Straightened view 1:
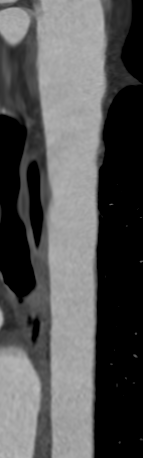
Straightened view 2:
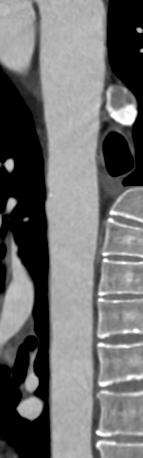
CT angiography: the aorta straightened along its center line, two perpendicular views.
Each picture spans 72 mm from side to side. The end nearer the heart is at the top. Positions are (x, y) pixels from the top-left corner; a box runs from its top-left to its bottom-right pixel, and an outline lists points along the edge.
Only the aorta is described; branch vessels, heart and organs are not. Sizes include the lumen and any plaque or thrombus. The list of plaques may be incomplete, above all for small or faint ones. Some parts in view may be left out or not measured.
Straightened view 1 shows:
[{"segment": "aorta from the ascending part to the descending thoracic part", "location": "outline (41, 0) (100, 0) (104, 23) (102, 69) (105, 87) (99, 104) (101, 119) (98, 130) (99, 141) (94, 159) (96, 231) (92, 265) (94, 329) (91, 372) (91, 457) (52, 456) (50, 346) (52, 306) (48, 260) (48, 213) (52, 195) (38, 81) (37, 11)", "finding": "single lumen, without aneurysm or stenosis", "size": "up to about 33 mm wide on this picture"}]
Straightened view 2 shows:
[{"segment": "aorta from the ascending part to the descending thoracic part", "location": "outline (33, 0) (101, 0) (105, 12) (104, 76) (94, 157) (98, 223) (91, 292) (91, 457) (53, 457) (52, 450) (51, 256) (46, 209) (49, 140) (40, 73) (42, 17) (38, 3)", "finding": "single lumen, without aneurysm or stenosis", "size": "up to about 32 mm wide on this picture"}]
Summary:
No aneurysm, dissection or stenosis here.